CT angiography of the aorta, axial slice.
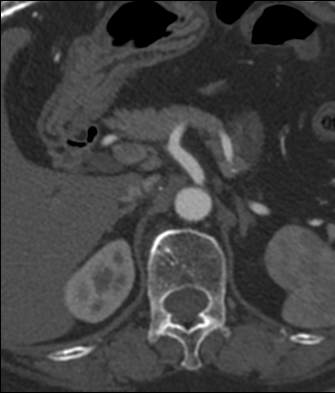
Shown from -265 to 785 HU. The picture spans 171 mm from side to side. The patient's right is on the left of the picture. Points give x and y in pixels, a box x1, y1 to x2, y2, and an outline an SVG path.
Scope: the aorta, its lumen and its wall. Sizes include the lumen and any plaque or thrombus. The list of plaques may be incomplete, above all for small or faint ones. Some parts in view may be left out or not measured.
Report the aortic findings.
[{"segment": "aorta", "location": "x1=177 y1=189 x2=210 y2=219", "finding": "not aneurysmal, dissected or narrowed", "size": "measuring 18 by 16 mm", "lumen": "near 390 HU"}]